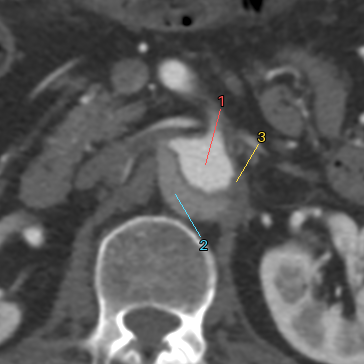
CT angiography of the aorta, axial slice.
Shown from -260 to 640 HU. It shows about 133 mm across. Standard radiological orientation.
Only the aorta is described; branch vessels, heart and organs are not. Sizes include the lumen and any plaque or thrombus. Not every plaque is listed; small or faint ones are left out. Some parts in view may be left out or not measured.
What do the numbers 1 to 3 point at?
1. True lumen of the aorta.
2. False lumen of the aorta.
3. Non-calcified wall material in the aorta.
Dissection of the aorta.